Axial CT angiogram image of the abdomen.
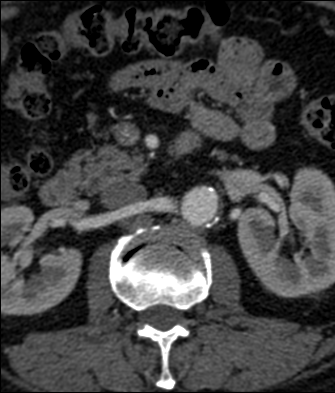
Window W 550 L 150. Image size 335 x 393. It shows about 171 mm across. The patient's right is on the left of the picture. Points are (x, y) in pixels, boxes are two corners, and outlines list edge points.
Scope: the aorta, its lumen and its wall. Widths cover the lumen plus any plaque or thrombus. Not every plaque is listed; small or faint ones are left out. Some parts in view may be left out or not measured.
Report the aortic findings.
Abdominal aorta: outline (204, 186) (210, 186) (216, 195) (216, 222) (212, 226) (207, 226) (205, 223) (192, 224) (182, 212) (185, 196)
- finding: not aneurysmal, dissected or narrowed
- size: 21 x 18 mm
- calcified plaque: (208, 225), along the left posterior wall; (210, 189), on the left anterior side